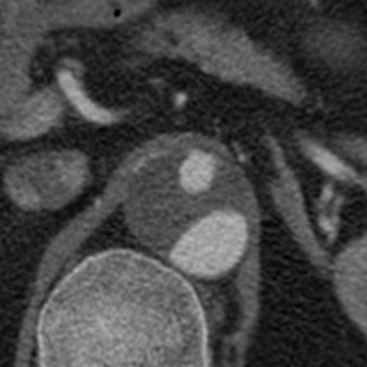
CT angiogram of the aorta, axial slice.
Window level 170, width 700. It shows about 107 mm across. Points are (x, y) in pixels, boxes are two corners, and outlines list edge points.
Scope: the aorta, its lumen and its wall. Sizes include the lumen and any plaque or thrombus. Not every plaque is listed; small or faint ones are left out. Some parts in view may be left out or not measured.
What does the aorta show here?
Aorta (129, 150)-(247, 276): dissection, with two lumens, about 34 mm wide, cut at a slant. True lumen: (212, 245), on the left posterior side, near 260 HU. False lumen: (197, 171), on the anterior side, about 260 HU. Non-calcified plaque or thrombus: outline (185, 152) (188, 157) (178, 167) (178, 183) (194, 194) (206, 189) (214, 176) (215, 159) (221, 157) (241, 181) (247, 216) (231, 209) (214, 209) (176, 241) (169, 257) (161, 257) (152, 253) (133, 229) (129, 192) (136, 176) (146, 171) (152, 160), along the right anterior wall, about 30 HU.